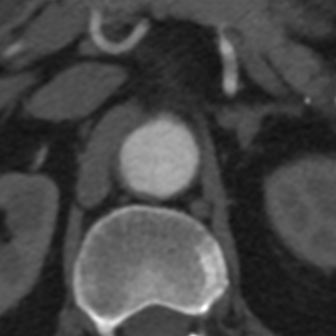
CT angiogram of the abdomen, axial slice.
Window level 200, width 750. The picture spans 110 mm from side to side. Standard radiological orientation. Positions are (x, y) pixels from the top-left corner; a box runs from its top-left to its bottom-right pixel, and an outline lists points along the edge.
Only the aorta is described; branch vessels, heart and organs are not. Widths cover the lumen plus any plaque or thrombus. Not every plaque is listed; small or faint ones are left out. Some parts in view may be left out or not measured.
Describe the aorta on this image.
[{"segment": "abdominal aorta", "location": "(121, 116)-(196, 195)", "finding": "no aneurysm, dissection or stenosis", "size": "about 25 mm across"}]